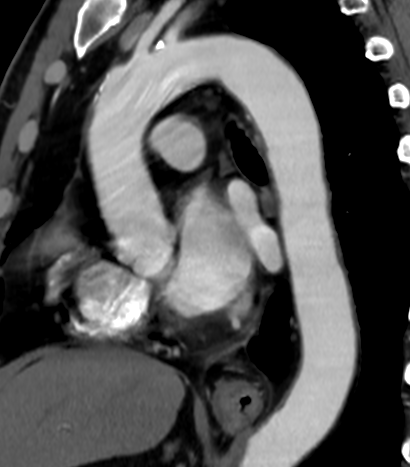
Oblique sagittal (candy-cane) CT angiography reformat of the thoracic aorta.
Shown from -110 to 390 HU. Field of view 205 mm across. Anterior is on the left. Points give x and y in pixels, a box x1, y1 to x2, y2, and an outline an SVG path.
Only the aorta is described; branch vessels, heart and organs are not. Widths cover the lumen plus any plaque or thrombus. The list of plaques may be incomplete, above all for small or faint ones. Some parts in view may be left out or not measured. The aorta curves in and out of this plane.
Aorta:
Aorta from the ascending part to the descending thoracic part x1=89 y1=35 x2=357 y2=466: no aneurysm, dissection or stenosis, up to about 30 mm wide on this picture. Wall calcification: (x=160, y=44).
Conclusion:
No aneurysm, dissection or stenosis here. Atherosclerosis, with calcified plaque.